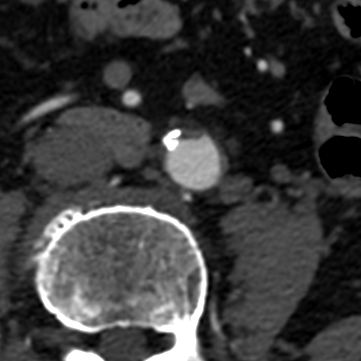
Transverse CT angiography image through the abdomen.
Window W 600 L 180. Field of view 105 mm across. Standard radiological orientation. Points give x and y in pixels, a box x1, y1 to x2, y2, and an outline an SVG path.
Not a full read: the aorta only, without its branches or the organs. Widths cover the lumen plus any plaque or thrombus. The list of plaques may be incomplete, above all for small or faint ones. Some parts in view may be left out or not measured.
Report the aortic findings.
Abdominal aorta: x1=162 y1=128 x2=221 y2=189
- finding: no aneurysm, dissection or stenosis
- size: 20 x 16 mm
- lumen: outline M199 137L214 143L221 159V174L210 187L188 189L166 170V151H174L182 138Z, near 280 HU
- non-calcified plaque or thrombus: (x=191, y=134), on the anterior side, about 60 HU
- wall calcification: (x=171, y=144), on the right anterior side